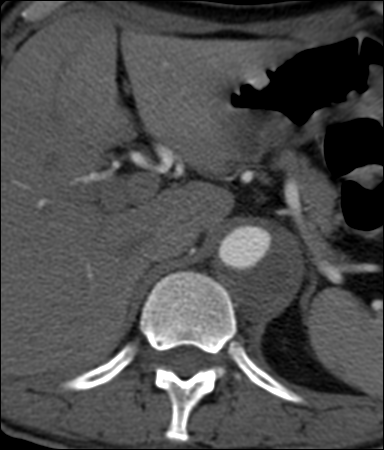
Axial CT angiography image of the aorta.
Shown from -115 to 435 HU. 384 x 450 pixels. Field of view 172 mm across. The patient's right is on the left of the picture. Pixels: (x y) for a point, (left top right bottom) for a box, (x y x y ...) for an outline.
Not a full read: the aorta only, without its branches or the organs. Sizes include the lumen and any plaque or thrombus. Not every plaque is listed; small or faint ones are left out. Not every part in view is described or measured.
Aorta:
Aorta (218 227 299 308): dissected segment, about 37 mm across. True lumen: outline (246 227 258 228 267 233 267 247 263 254 248 266 234 266 222 260 222 242 235 230), on the right anterior side, near 270 HU. Non-calcified wall material: (268 280), along the left posterior wall, near 40 HU.
Summary:
Dissection of the aorta.